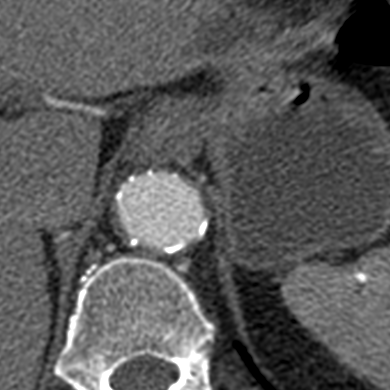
Axial CT angiography image of the aorta.
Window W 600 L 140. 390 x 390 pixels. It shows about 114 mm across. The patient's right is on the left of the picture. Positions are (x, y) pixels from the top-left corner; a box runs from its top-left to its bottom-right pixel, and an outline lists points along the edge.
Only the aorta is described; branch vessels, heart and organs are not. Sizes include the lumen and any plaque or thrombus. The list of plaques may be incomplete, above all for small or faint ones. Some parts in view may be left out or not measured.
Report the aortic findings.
Aorta (115, 172)-(206, 256): no aneurysm, dissection or stenosis, measuring 28 by 24 mm. Patent lumen: near 250 HU. Calcified plaque: (119, 195), on the right anterior side; (131, 179), along the right anterior wall; (134, 242), along the right posterior wall; (150, 173), along the anterior wall; (170, 250), along the left posterior wall; (203, 227), along the left posterior wall.